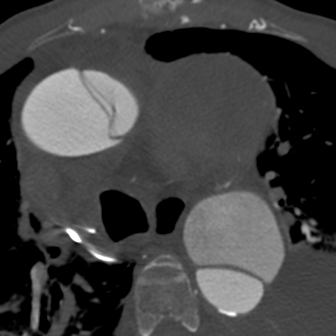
Transverse CT angiography image through the chest.
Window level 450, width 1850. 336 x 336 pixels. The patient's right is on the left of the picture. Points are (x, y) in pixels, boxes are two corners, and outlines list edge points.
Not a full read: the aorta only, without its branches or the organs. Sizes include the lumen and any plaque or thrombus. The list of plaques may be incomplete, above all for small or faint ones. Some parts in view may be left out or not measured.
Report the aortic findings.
Ascending aorta (21, 56)-(271, 169): dissected and aneurysmal. True lumen: outline (83, 70) (103, 71) (133, 92) (138, 101) (138, 116) (129, 132) (114, 135) (108, 130) (103, 121) (103, 104) (84, 82) (81, 75), near 730 HU. False lumen: outline (70, 67) (80, 72) (85, 85) (102, 104) (102, 121) (107, 130) (119, 140) (119, 144) (90, 154) (60, 156) (41, 149) (26, 136) (21, 124) (21, 111) (28, 94) (44, 78), about 750 HU. Non-calcified wall material: (213, 110).
Descending aorta (183, 191)-(285, 316): dissected and aneurysmal. True lumen: outline (197, 269) (233, 269) (258, 279) (259, 274) (273, 276) (273, 279) (269, 283) (262, 283) (261, 300) (256, 307) (240, 314) (235, 309) (221, 304) (215, 306) (204, 297) (195, 280), along the posterior wall, near 710 HU. False lumen: outline (231, 191) (257, 194) (273, 213) (283, 240) (284, 254) (276, 275) (257, 273) (248, 268) (232, 265) (196, 265) (188, 255) (183, 240) (183, 229) (190, 211) (206, 197), on the anterior side, about 480 HU. Calcified plaque: (231, 313), along the posterior wall.
The ascending aorta is involved: Stanford type A.